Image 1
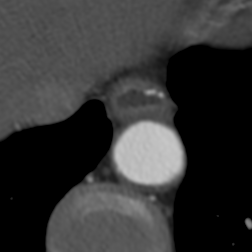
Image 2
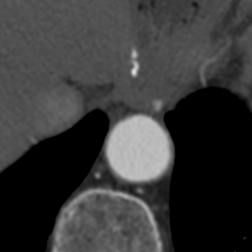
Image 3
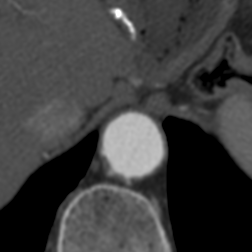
Axial CT angiogram series of the aorta from top to bottom.
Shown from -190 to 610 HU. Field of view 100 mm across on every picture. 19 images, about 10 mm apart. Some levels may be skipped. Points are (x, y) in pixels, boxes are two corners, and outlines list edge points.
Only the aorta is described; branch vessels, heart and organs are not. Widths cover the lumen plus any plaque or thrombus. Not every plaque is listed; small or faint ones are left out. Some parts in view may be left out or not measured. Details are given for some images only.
Image 1. Descending thoracic aorta (114, 122)-(181, 183): not aneurysmal, dissected or narrowed, diameter about 26 mm.
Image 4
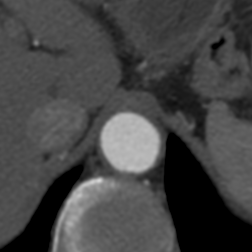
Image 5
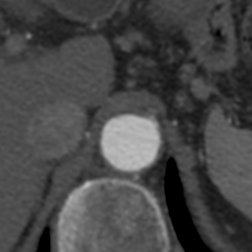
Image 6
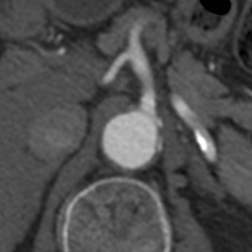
Image 5. Aorta (102, 113)-(157, 168): not aneurysmal, dissected or narrowed, about 23 mm across.
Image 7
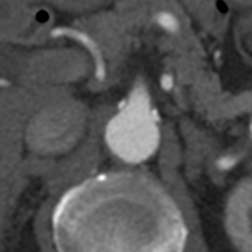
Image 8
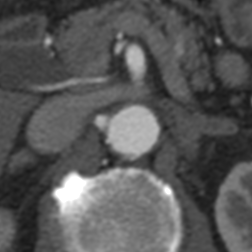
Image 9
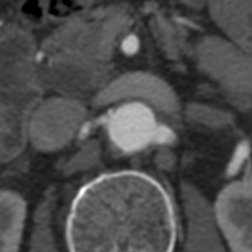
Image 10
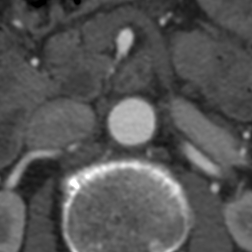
Image 9. Abdominal aorta (109, 105)-(157, 149): no aneurysm, dissection or stenosis, 20 x 18 mm.
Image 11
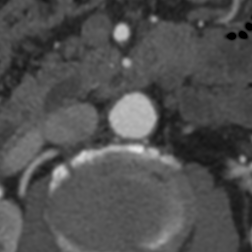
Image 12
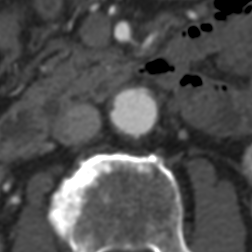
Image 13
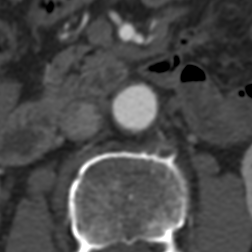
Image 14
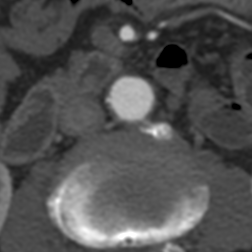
Image 12. Abdominal aorta (112, 90)-(154, 134): not aneurysmal, dissected or narrowed, 18 x 17 mm.
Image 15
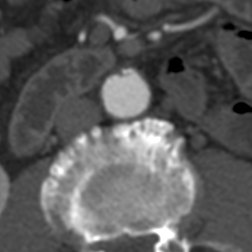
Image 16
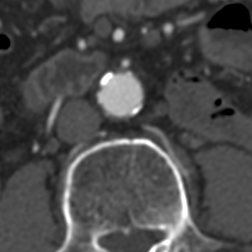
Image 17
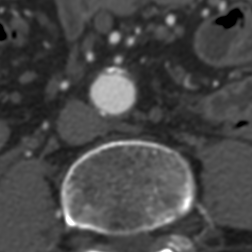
Image 16. Abdominal aorta (96, 71)-(140, 114): no aneurysm, dissection or stenosis, measuring 20 by 17 mm. Contrast-filled lumen: (121, 94). Calcified plaque: (105, 79), along the right anterior wall; (135, 110), on the left posterior side.
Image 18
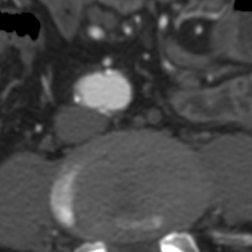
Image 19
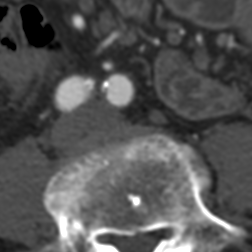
Image 19. Left iliac artery (102, 76)-(130, 104): not aneurysmal, dissected or narrowed, measuring 12 by 11 mm. Calcified plaque: (106, 84), along the right wall.
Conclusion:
No aneurysm, dissection or stenosis on these images. Atherosclerosis, with calcified plaque.